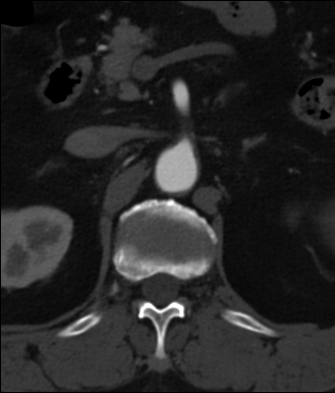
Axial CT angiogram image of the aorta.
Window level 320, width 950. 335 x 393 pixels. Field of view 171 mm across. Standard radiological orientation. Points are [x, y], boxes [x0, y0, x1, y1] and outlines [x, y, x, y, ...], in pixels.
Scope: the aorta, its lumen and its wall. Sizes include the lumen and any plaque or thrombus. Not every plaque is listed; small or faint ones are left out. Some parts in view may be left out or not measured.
FINDINGS
Aorta [155, 145, 197, 194]: single lumen, without aneurysm or stenosis, measuring 25 by 22 mm.
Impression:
No aneurysm, dissection or stenosis here.